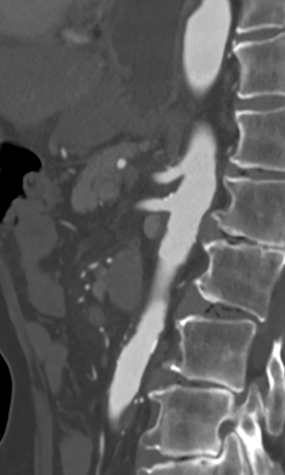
CT angiography of the abdomen, sagittal view.
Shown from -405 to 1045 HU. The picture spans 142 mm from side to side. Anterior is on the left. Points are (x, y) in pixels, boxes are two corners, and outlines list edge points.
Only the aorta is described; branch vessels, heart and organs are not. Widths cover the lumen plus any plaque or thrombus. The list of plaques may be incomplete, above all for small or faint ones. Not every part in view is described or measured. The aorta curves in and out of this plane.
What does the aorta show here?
Aorta from the descending thoracic part to the diaphragm (182, 0)-(231, 92): single lumen, without aneurysm or stenosis, up to about 21 mm wide on this picture.
Abdominal aorta outline (197, 128) (209, 130) (215, 143) (215, 191) (201, 217) (197, 239) (166, 289) (164, 327) (134, 395) (136, 413) (128, 431) (113, 432) (103, 401) (127, 329) (143, 301) (153, 297) (158, 249) (170, 215) (162, 209) (163, 201) (182, 181) (169, 170) (185, 155): no aneurysm, dissection or stenosis, only partly in this plane. Non-calcified plaque or thrombus: outline (132, 400) (136, 403) (136, 413) (130, 419) (130, 423) (126, 428) (122, 427) (119, 432) (111, 431) (108, 420) (118, 419); outline (144, 300) (148, 303) (136, 325) (136, 331) (130, 336) (127, 329) (134, 323) (132, 320) (139, 312). Calcified plaque: (154, 343); (171, 196).